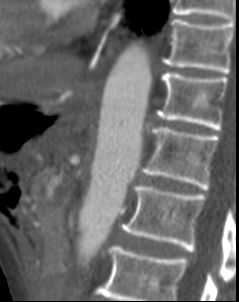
Sagittal CT angiogram reformat of the abdominal aorta.
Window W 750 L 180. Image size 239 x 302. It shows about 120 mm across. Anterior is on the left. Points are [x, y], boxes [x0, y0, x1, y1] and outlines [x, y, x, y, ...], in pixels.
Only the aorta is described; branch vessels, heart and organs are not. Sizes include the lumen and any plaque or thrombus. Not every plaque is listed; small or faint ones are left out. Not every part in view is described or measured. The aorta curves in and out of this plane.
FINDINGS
Aorta from the diaphragm to the abdominal part outline [130, 48, 145, 53, 150, 83, 137, 168, 122, 200, 127, 208, 114, 217, 95, 250, 84, 298, 66, 300, 66, 278, 74, 265, 71, 250, 82, 238, 80, 216, 91, 186, 104, 90, 119, 58]: no aneurysm, dissection or stenosis, greatest width here about 22 mm. Non-calcified wall material: outline [73, 247, 79, 248, 79, 255, 87, 262, 90, 257, 94, 257, 94, 262, 88, 268, 82, 300, 66, 299, 68, 292, 66, 278, 71, 276, 74, 265, 71, 251], about 80 HU.
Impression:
No aneurysm, dissection or stenosis here. Atherosclerosis, with non-calcified plaque or thrombus.